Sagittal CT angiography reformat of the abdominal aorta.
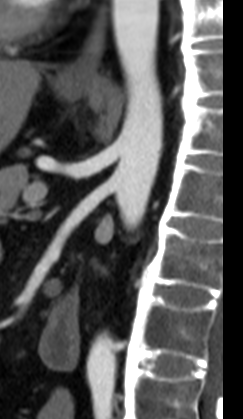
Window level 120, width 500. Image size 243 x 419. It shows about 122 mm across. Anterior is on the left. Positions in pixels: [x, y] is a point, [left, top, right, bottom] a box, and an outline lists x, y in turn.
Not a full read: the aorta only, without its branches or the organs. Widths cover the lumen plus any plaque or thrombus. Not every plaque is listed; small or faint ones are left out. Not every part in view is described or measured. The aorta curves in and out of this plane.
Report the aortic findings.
Aorta from the descending thoracic part to the abdominal part: outline [115, 0, 156, 0, 149, 72, 157, 98, 159, 142, 144, 204, 134, 222, 127, 219, 119, 202, 119, 193, 110, 185, 122, 160, 119, 155, 110, 155, 110, 148, 123, 135, 134, 94, 119, 45]
- finding: unremarkable
- size: greatest width here about 20 mm
Abdominal aorta: outline [98, 341, 110, 341, 113, 346, 117, 347, 110, 349, 113, 357, 110, 390, 93, 390, 91, 385, 88, 363]
- finding: normal
- size: greatest width here about 12 mm